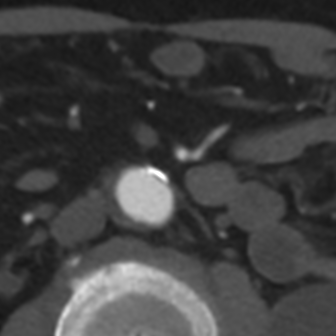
Axial CT angiography image of the abdomen.
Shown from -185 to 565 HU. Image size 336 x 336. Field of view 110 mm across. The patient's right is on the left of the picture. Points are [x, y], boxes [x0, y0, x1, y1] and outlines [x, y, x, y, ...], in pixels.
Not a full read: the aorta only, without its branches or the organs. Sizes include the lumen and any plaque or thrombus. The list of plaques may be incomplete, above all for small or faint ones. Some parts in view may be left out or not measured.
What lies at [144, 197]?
Contrast-filled lumen of the abdominal aorta.
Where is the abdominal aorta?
[112, 167, 171, 222].
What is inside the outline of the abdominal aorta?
Contrast-filled lumen: about 370 HU. Calcified plaque: [158, 173], on the left anterior side.
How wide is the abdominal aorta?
About 19 mm across.
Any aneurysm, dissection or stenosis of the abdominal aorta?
Not aneurysmal, dissected or narrowed.